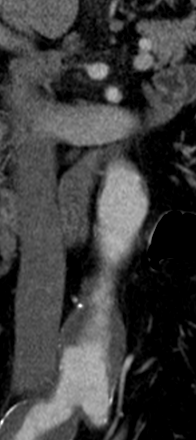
Coronal CT angiogram reformat of the abdominal aorta.
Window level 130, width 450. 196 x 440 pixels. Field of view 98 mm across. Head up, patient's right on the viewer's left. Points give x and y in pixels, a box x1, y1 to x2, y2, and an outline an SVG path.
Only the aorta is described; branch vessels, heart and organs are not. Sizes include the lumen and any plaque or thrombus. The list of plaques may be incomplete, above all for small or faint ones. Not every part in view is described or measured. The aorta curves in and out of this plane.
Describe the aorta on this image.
Abdominal aorta: outline M111 163H122L141 178L139 183L146 199V212L130 248L115 264L105 261L99 242L97 223L100 219L96 215L108 168L114 165Z
- finding: no dissection or stenosis seen; the true width is hard to judge on this cut
- size: greatest width here about 24 mm
Abdominal aorta: outline M93 297L107 298L115 305L113 311L121 317L125 333L107 412L86 414L76 406L71 414L8 412L21 401L52 399L61 378L64 351L57 345L63 326L78 304L82 309Z
- finding: aneurysm
- size: cut off-center by this plane
- patent lumen: outline M95 297L109 301L101 309L108 322L102 327L110 401L106 413L87 414L75 403L71 414H30L36 403L47 404L55 395L64 349L87 340L88 332L96 333Z, near 190 HU
- non-calcified wall material: (x=24, y=407); (x=77, y=327); (x=114, y=334)